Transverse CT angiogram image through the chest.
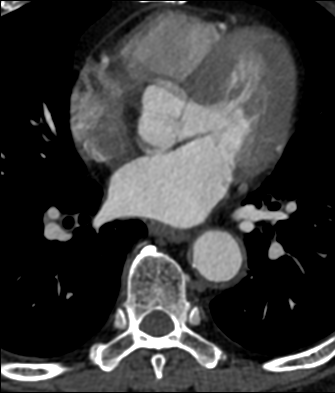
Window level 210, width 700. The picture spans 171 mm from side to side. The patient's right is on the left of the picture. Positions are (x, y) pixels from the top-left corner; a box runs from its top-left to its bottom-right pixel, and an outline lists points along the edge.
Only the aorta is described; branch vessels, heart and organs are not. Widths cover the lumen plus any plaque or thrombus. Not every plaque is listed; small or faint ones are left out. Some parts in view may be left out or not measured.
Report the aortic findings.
Descending aorta: (190, 231)-(247, 286)
- finding: no aneurysm, dissection or stenosis
- size: diameter about 29 mm
- patent lumen: outline (208, 231) (228, 233) (239, 248) (241, 255) (239, 269) (225, 281) (211, 281) (206, 278) (196, 268) (197, 264) (193, 261) (194, 242)
- non-calcified plaque or thrombus: outline (232, 233) (244, 244) (247, 251) (247, 266) (244, 273) (234, 283) (227, 286) (207, 285) (194, 273) (195, 269) (211, 282) (225, 282) (240, 269) (242, 255), along the left posterior wall